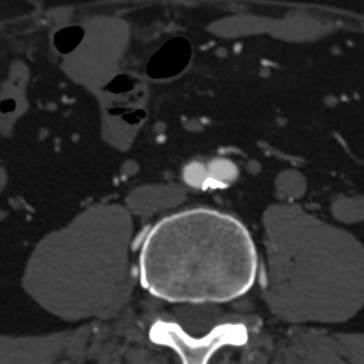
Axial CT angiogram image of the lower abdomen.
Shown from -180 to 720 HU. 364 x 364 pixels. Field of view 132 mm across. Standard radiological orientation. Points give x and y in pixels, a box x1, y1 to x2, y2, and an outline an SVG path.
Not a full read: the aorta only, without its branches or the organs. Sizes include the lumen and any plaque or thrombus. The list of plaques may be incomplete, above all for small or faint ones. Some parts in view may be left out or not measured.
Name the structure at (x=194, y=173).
Lumen of the right iliac artery.
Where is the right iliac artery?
(x=194, y=172).
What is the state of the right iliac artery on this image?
No dissection or stenosis seen.